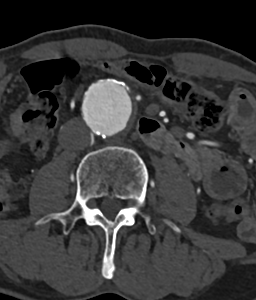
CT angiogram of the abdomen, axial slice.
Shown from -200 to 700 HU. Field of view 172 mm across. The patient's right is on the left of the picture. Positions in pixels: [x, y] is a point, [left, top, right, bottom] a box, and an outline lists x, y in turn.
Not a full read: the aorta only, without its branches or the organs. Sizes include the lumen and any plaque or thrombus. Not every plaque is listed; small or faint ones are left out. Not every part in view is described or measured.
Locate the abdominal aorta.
Outline [100, 79, 115, 79, 123, 82, 129, 88, 132, 95, 138, 100, 138, 114, 132, 122, 125, 129, 107, 137, 92, 135, 89, 127, 79, 119, 81, 111, 81, 94, 90, 84].
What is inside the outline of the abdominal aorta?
Lumen: about 400 HU. Non-calcified plaque or thrombus: outline [130, 92, 134, 98, 136, 111, 132, 122, 128, 126, 127, 122, 132, 113], on the left side. Wall calcification: [98, 133], on the right posterior side; [103, 136], on the posterior side; [114, 81], on the anterior side.
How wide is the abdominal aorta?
About 39 mm across.
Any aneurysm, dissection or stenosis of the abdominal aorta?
Aneurysmal dilatation.